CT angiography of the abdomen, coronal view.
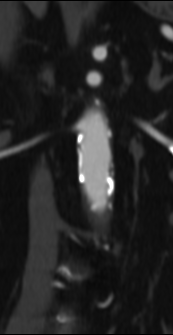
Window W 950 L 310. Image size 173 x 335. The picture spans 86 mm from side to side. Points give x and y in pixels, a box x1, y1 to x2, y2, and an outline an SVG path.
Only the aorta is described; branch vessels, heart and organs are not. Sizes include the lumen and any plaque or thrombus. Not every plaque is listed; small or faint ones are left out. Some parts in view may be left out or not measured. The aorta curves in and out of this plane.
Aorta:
Abdominal aorta x1=75 y1=108 x2=114 y2=217: single lumen, without aneurysm or stenosis, greatest width here about 18 mm. Non-calcified plaque or thrombus: (x=101, y=215). Calcified plaque: (x=80, y=137); (x=80, y=162); (x=81, y=178); (x=110, y=182).
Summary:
No aneurysm, dissection or stenosis here. Atherosclerosis, with calcified plaque and non-calcified plaque or thrombus.